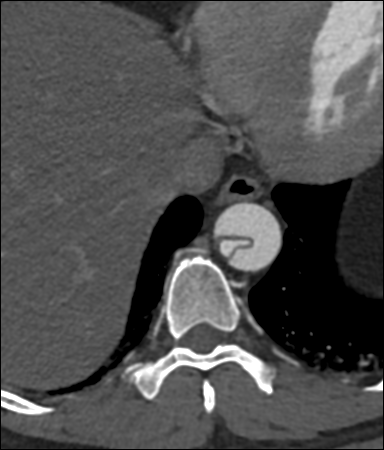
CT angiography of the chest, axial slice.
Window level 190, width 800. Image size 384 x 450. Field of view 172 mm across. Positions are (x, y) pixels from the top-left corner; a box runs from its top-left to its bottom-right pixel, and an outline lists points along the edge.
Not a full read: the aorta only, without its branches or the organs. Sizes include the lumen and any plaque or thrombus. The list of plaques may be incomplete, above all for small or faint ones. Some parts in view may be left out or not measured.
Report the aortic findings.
Descending aorta (216, 204)-(279, 269): dissected, with a true and a false lumen, measuring 30 by 28 mm. True lumen: outline (224, 240) (241, 240) (241, 243) (225, 255) (221, 251) (221, 243), on the right posterior side. False lumen: (251, 221), nearly circumferential, near 330 HU.